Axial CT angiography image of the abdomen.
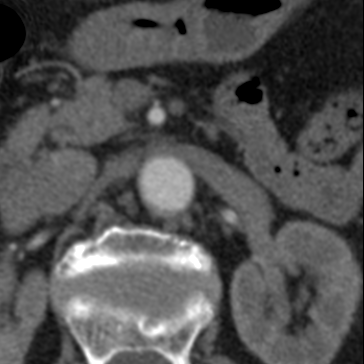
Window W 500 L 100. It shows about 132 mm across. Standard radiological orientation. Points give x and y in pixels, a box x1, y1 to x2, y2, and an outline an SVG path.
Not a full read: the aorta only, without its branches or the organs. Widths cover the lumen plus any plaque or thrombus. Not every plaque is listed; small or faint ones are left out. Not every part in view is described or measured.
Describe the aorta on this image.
Abdominal aorta x1=142 y1=158 x2=191 y2=209: single lumen, without aneurysm or stenosis, about 19 mm across. Contrast-filled lumen: near 190 HU.